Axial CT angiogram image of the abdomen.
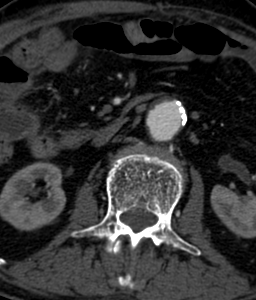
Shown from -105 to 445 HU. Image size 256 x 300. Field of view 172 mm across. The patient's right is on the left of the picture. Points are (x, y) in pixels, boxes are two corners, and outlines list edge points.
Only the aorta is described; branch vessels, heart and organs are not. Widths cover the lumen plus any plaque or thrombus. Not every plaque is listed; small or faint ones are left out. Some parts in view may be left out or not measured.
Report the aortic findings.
Abdominal aorta outline (172, 101) (178, 101) (180, 103) (185, 112) (186, 122) (180, 125) (168, 139) (156, 139) (152, 135) (150, 127) (147, 124) (148, 115) (157, 105): not aneurysmal, dissected or narrowed, short axis about 22 mm (oblique cut). Wall calcification: (184, 117), along the left anterior wall.